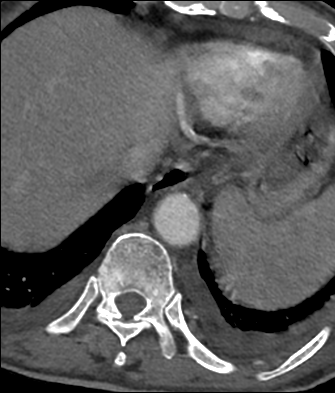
Transverse CT angiography image through the aorta.
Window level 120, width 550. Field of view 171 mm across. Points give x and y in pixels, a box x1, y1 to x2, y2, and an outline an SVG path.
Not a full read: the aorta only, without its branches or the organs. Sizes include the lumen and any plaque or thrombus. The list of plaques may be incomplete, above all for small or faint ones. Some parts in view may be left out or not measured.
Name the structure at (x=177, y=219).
Patent lumen of the aorta.
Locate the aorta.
x1=155 y1=193 x2=198 y2=244.
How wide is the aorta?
Measuring 27 by 22 mm.
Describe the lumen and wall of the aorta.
Patent lumen: near 210 HU.
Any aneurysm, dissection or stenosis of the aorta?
Not aneurysmal, dissected or narrowed.